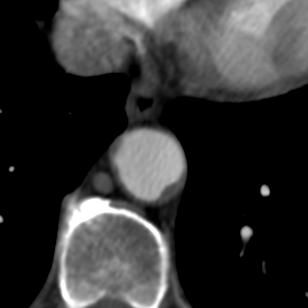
Transverse CT angiography image through the aorta.
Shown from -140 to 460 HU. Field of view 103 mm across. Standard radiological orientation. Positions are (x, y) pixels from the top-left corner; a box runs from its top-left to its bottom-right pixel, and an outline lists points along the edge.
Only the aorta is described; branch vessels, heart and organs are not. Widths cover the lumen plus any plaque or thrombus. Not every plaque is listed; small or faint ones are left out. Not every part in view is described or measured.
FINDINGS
Aorta outline (138, 130) (169, 136) (183, 156) (177, 188) (158, 201) (137, 197) (114, 172) (110, 162) (114, 144) (122, 136): single lumen, without aneurysm or stenosis, measuring 26 by 22 mm. Non-calcified wall material: (167, 191), on the left posterior side, about 40 HU.
Impression:
No aneurysm, dissection or stenosis here. Non-calcified plaque or thrombus.